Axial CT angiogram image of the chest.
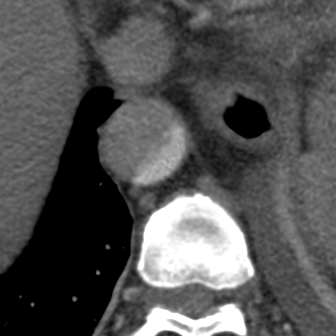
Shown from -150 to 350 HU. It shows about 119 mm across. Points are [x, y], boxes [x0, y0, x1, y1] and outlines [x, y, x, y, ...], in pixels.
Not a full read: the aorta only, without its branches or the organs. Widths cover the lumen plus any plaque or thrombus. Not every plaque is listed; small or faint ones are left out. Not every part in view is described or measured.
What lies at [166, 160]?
True lumen of the descending thoracic aorta.
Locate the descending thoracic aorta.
[102, 101, 184, 183].
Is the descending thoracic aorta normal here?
Dissection, with two lumens.
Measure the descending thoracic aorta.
29 x 28 mm.
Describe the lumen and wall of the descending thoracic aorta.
True lumen: outline [175, 127, 181, 129, 183, 138, 184, 148, 180, 157, 162, 177, 138, 183, 139, 173, 171, 143, 171, 132], along the left posterior wall. False lumen: outline [136, 101, 152, 101, 164, 106, 178, 124, 170, 132, 170, 143, 161, 148, 154, 160, 143, 164, 136, 177, 127, 179, 107, 163, 102, 151, 102, 135, 107, 122, 123, 106], about 70 HU.